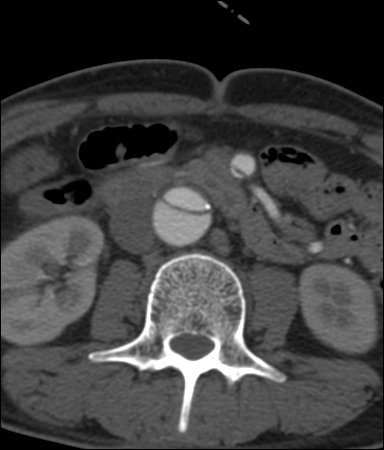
Transverse CT angiogram image through the abdomen.
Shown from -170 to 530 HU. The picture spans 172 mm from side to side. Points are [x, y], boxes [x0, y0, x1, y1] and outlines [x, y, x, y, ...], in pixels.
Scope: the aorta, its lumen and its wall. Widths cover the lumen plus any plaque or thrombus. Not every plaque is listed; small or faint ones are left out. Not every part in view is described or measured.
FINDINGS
Abdominal aorta [155, 188, 209, 243]: dissection, with two lumens, diameter about 25 mm. True lumen: outline [178, 188, 195, 192, 203, 200, 202, 208, 188, 209, 170, 203, 165, 195], on the anterior side, about 290 HU. False lumen: outline [159, 203, 187, 215, 209, 215, 209, 222, 195, 239, 187, 243, 172, 243, 156, 230, 155, 211], along the posterior wall, near 260 HU. Calcified plaque: [207, 206], on the left anterior side.
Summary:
Dissection of the abdominal aorta. Calcified plaque.